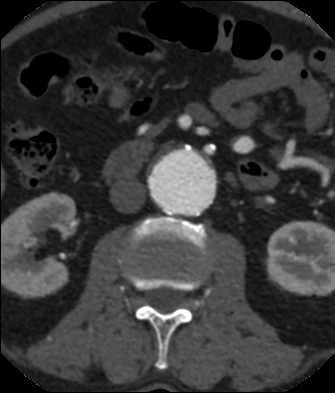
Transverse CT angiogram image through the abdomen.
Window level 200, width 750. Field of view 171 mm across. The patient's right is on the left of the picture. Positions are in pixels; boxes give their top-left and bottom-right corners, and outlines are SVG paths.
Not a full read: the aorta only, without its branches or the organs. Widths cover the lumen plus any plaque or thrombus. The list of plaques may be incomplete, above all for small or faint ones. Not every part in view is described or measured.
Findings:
Abdominal aorta outline M174 143L196 145L203 149L213 162L215 169L213 200L198 215L164 213L151 196L147 182L149 164L160 149Z: aneurysm, about 37 mm across. Non-calcified wall material: outline M174 143H183L184 147L164 155L149 171V164L155 154L160 149Z, on the right anterior side; (x=206, y=157), on the left anterior side. Calcified plaque: (x=169, y=212), on the right posterior side; (x=188, y=147), along the left anterior wall; (x=197, y=213), on the left posterior side.
IMPRESSION
Aneurysm of the abdominal aorta. Calcified plaque and non-calcified plaque or thrombus.